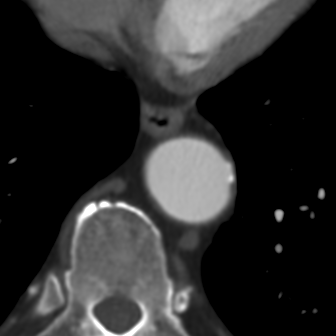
CT angiography of the chest, axial slice.
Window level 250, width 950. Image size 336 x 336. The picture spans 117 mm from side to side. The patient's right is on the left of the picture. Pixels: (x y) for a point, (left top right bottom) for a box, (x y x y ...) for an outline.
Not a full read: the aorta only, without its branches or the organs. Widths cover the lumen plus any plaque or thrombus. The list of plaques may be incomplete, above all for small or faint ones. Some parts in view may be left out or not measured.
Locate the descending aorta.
(144 136 234 223).
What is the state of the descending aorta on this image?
Mildly dilated; no dissection or stenosis.
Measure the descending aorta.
About 31 mm across.
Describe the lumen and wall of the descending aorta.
Patent lumen: about 430 HU.